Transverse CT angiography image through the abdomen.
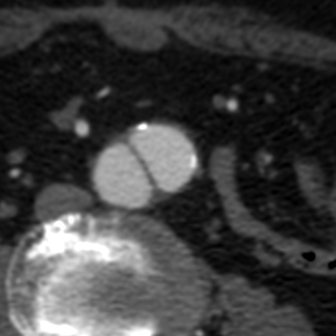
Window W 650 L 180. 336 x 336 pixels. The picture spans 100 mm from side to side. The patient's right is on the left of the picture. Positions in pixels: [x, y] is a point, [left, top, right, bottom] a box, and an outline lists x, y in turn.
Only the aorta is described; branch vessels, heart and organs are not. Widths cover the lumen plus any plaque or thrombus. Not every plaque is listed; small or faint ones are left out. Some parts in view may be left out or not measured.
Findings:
Abdominal aorta [95, 124, 201, 205]: dissected, with a true and a false lumen, 33 x 21 mm. True lumen: [164, 151], along the left anterior wall, about 290 HU. False lumen: outline [114, 145, 125, 145, 142, 166, 151, 188, 141, 205, 112, 203, 95, 184, 98, 161], on the right posterior side, about 280 HU. Wall calcification: [143, 126], along the anterior wall.
Impression:
Dissection of the abdominal aorta. Aortic wall calcification.